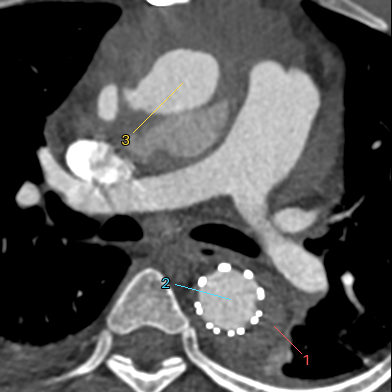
Axial CT angiography image of the chest.
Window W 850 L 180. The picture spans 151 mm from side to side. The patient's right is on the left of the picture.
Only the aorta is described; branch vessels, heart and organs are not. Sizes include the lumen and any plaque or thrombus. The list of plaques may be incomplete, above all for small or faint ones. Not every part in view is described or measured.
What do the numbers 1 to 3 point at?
1. Non-calcified wall material in the descending aorta.
2. True lumen of the descending aorta.
3. Lumen of the ascending aorta.
Dissection of the descending aorta.